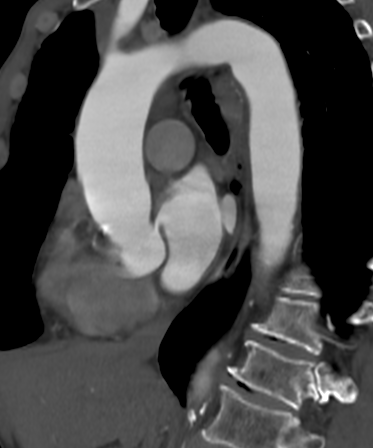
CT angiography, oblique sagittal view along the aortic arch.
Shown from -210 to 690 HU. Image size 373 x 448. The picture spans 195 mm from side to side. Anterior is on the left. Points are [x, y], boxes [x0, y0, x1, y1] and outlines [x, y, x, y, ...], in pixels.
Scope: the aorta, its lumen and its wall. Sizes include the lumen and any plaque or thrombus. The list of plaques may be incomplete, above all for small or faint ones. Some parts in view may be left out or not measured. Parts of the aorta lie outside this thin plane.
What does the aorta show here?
Aorta from the ascending part to the descending thoracic part outline [219, 20, 268, 35, 292, 87, 299, 145, 295, 207, 286, 244, 269, 264, 253, 188, 250, 99, 227, 60, 184, 63, 157, 85, 141, 137, 151, 203, 89, 203, 76, 165, 80, 109, 111, 45, 127, 55, 179, 46]: no dissection or stenosis seen; the true width is hard to judge on this cut, greatest width here about 34 mm.